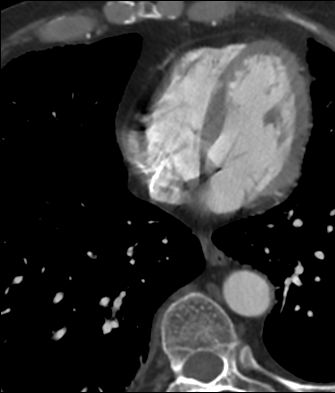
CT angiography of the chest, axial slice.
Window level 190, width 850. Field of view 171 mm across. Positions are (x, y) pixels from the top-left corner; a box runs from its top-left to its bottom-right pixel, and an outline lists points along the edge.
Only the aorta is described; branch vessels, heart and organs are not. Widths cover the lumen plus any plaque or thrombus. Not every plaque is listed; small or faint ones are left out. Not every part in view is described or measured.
Findings:
Descending thoracic aorta (224, 271)-(269, 315): not aneurysmal, dissected or narrowed, measuring 25 by 22 mm. Contrast-filled lumen: about 330 HU.
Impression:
No aneurysm, dissection or stenosis here.